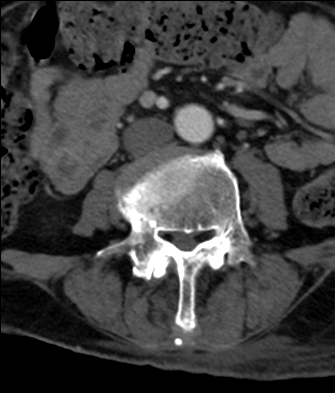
CT angiography of the abdomen, axial slice.
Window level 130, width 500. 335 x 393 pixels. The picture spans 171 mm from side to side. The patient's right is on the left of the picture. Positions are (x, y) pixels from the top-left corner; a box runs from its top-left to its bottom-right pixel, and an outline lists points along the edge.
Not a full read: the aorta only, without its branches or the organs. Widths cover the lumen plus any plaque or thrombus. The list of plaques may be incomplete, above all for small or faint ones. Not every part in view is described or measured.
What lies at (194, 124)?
Lumen of the abdominal aorta.
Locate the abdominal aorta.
(177, 106)-(211, 140).
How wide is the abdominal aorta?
About 18 mm across.
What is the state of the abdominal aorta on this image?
Single lumen, without aneurysm or stenosis.
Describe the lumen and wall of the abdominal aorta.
Lumen: about 210 HU.